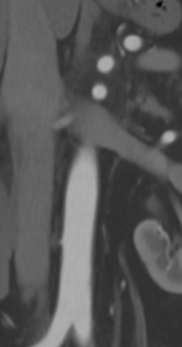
Coronal CT angiography reformat of the abdominal aorta.
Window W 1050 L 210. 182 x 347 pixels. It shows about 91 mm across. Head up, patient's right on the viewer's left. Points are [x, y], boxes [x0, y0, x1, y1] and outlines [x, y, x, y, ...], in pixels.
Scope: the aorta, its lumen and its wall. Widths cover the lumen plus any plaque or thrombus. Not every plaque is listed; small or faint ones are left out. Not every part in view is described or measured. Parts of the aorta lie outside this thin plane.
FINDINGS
Abdominal aorta [52, 151, 97, 327]: single lumen, without aneurysm or stenosis, greatest width here about 16 mm.
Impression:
No aneurysm, dissection or stenosis here.